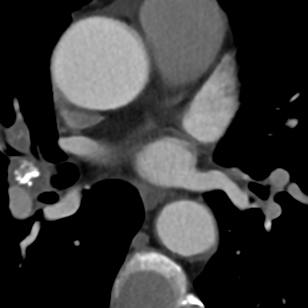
Axial CT angiography image of the chest.
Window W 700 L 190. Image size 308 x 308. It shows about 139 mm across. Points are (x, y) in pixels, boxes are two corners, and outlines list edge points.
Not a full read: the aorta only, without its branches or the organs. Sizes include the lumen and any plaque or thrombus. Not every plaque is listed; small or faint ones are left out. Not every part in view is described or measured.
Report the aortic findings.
[{"segment": "proximal ascending aorta", "location": "(53, 18)-(146, 108)", "finding": "wider than usual", "size": "measuring 42 by 41 mm"},
{"segment": "descending aorta", "location": "(158, 201)-(213, 254)", "finding": "no aneurysm, dissection or stenosis", "size": "26 x 24 mm"}]